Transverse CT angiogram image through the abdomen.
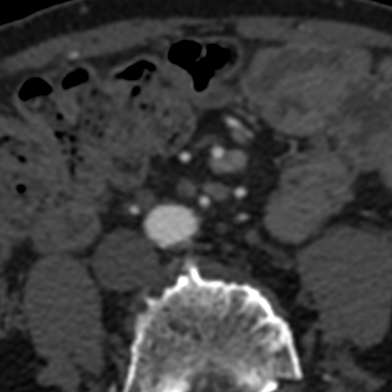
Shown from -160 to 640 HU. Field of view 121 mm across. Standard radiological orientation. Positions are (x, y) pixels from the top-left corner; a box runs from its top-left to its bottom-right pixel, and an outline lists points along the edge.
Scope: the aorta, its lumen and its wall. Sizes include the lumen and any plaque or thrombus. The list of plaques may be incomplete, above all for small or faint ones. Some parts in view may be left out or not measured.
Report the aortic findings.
Abdominal aorta (145, 206)-(196, 246): single lumen, without aneurysm or stenosis, about 13 mm wide, cut at a slant. Contrast-filled lumen: about 360 HU.